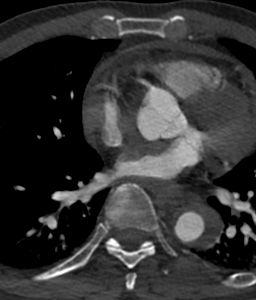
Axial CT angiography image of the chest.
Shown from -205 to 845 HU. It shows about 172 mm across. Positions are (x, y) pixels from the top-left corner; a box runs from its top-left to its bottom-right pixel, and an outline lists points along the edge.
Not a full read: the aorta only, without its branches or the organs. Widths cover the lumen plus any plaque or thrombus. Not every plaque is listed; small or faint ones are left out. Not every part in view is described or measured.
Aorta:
Descending thoracic aorta (175, 204)-(218, 244): non-enhancing wall thickening beside the lumen, 30 x 26 mm. Lumen: outline (189, 211) (198, 214) (202, 218) (203, 230) (195, 239) (183, 241) (175, 233) (175, 226) (179, 217) (183, 213), on the right side, taking 50% of the vessel's area. Wall thickening: outline (199, 204) (206, 204) (211, 208) (217, 217) (217, 219) (214, 220) (218, 222) (218, 229) (215, 237) (206, 244) (201, 244) (198, 241) (199, 237) (206, 230) (207, 225) (206, 219) (196, 209), on the left side.
Impression:
Non-enhancing wall thickening of the descending thoracic aorta.